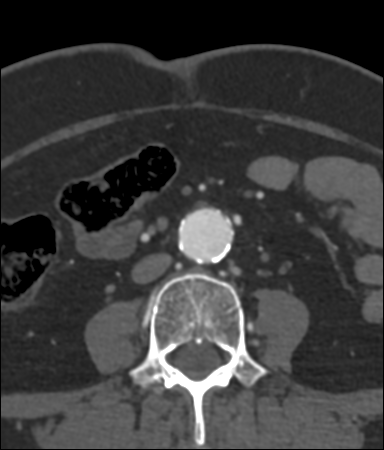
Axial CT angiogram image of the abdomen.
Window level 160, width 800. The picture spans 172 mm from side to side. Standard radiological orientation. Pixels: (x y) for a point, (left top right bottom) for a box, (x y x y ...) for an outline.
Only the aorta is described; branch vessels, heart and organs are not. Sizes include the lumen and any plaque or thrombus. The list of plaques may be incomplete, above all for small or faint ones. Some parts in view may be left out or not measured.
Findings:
Abdominal aorta (179 209 233 263): single lumen, without aneurysm or stenosis, diameter about 25 mm. Lumen: outline (202 209 215 210 224 219 230 236 219 254 209 254 206 258 192 258 185 253 185 244 180 239 180 234 185 232 186 222 191 214). Calcified plaque: (181 246), along the right wall; (183 223), on the right anterior side; (216 259), on the left posterior side.
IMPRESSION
No aneurysm, dissection or stenosis here. Calcified plaque.